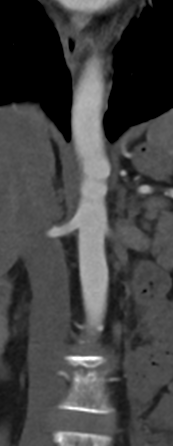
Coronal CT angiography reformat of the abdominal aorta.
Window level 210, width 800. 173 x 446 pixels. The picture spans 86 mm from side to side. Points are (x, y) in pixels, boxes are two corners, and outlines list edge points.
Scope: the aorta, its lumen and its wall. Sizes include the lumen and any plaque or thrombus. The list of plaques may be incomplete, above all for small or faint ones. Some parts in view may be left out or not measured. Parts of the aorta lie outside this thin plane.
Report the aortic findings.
Aorta from the descending thoracic part to the abdominal part: (72, 63)-(109, 324)
- finding: no aneurysm, dissection or stenosis
- size: only partly in this plane